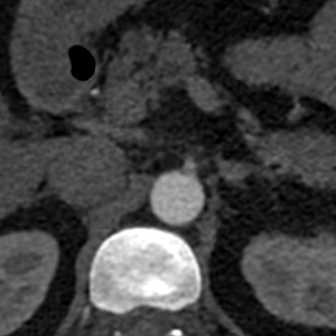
Transverse CT angiogram image through the abdomen.
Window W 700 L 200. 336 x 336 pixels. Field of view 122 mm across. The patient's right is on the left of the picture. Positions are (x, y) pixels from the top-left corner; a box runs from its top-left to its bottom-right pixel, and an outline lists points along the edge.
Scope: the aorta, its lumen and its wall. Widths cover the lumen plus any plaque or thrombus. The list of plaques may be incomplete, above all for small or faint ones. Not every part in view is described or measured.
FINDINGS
Abdominal aorta (153, 174)-(202, 223): unremarkable, diameter about 18 mm.
Summary:
Normal aorta here.